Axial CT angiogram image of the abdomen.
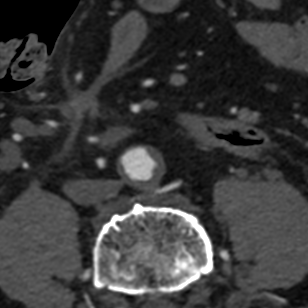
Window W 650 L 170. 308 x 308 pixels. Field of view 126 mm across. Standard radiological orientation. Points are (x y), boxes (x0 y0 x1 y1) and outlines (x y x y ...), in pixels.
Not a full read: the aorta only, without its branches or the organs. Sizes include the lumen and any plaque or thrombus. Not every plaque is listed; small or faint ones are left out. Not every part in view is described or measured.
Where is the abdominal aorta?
(118 144 165 190).
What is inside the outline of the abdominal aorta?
Lumen: outline (139 147 155 162 148 179 132 179 121 162 121 157 126 152), taking 45% of the vessel's area. Non-calcified plaque or thrombus: (156 177), along the left posterior wall.
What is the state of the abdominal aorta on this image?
Wall thickened by plaque or thrombus, with at most mild narrowing of the lumen.
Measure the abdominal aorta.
20 x 19 mm.